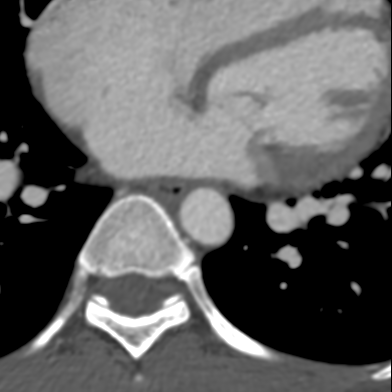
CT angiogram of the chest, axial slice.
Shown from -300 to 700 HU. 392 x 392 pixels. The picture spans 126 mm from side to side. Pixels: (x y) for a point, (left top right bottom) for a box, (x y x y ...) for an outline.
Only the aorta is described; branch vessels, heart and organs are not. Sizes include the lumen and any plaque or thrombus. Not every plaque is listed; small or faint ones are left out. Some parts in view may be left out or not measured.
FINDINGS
Descending thoracic aorta (180 188 231 243): normal, 19 x 16 mm. Patent lumen: about 400 HU.
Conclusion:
Normal aorta here.